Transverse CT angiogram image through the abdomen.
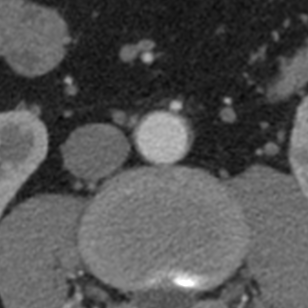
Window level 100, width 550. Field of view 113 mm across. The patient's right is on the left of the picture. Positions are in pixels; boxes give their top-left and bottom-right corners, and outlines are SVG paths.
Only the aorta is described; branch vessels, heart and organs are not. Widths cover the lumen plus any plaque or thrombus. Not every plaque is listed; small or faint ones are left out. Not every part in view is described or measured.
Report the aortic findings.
Abdominal aorta outline M155 114L176 118L185 132L183 149L172 160H155L139 146V130Z: not aneurysmal, dissected or narrowed, diameter about 18 mm.